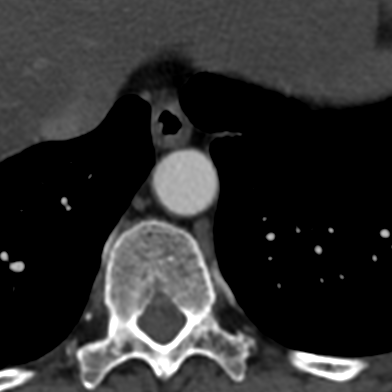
Axial CT angiography image of the aorta.
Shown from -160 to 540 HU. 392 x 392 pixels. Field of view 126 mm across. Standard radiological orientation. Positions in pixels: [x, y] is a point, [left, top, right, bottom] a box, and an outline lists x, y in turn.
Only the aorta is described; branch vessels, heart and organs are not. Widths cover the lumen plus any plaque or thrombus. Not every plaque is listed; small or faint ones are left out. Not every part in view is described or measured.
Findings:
Aorta [156, 151, 213, 213]: not aneurysmal, dissected or narrowed, about 19 mm across.
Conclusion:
No aneurysm, dissection or stenosis here.